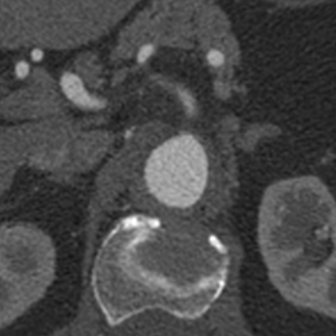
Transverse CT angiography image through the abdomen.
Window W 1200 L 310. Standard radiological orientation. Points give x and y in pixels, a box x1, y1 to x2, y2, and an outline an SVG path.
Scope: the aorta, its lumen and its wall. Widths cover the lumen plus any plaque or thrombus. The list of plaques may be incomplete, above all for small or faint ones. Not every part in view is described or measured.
Findings:
Abdominal aorta x1=133 y1=135 x2=207 y2=214: not aneurysmal, dissected or narrowed. Contrast-filled lumen: (x=179, y=178). Non-calcified wall material: outline M138 169L145 172L143 177L148 191L164 204L175 206L174 212H152L138 200L133 186Z, along the right posterior wall, near 90 HU.
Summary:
No aneurysm, dissection or stenosis here. Non-calcified plaque or thrombus.